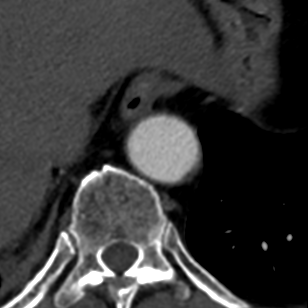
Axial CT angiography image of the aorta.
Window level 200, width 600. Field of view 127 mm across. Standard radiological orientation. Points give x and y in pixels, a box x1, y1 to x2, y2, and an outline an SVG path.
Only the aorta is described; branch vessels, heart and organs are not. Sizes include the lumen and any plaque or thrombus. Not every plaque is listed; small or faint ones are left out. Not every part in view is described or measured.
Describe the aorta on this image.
[{"segment": "aorta", "location": "x1=130 y1=118 x2=195 y2=180", "finding": "no aneurysm, dissection or stenosis", "size": "about 27 mm across"}]